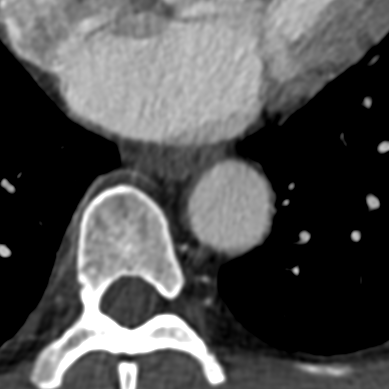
Axial CT angiography image of the chest.
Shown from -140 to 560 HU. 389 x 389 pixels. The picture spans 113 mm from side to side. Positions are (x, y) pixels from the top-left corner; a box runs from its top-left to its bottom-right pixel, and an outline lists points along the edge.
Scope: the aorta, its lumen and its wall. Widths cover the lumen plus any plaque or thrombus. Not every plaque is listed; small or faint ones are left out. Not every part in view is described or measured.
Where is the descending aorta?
Outline (217, 163) (245, 165) (266, 184) (268, 224) (249, 247) (219, 249) (203, 242) (184, 221) (182, 200) (187, 183).
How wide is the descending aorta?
26 x 25 mm.
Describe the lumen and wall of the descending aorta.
Patent lumen: near 290 HU. Non-calcified plaque or thrombus: outline (195, 176) (200, 179) (188, 200) (190, 222) (186, 223) (182, 200) (187, 183), along the right wall, about 60 HU.
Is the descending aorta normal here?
No aneurysm, dissection or stenosis.